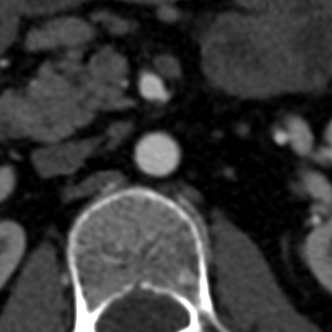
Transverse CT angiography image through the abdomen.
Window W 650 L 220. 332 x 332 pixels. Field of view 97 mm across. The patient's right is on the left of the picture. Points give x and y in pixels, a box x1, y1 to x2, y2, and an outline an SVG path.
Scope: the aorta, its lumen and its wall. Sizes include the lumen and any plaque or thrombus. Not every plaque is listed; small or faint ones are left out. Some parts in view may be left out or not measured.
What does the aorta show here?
Abdominal aorta x1=137 y1=135 x2=175 y2=173: normal, diameter about 12 mm. Patent lumen: about 320 HU.